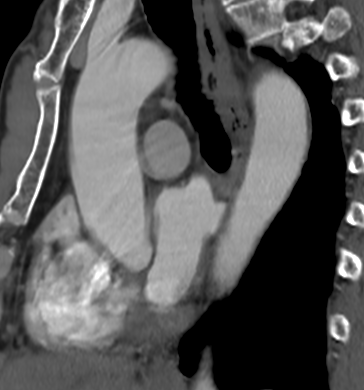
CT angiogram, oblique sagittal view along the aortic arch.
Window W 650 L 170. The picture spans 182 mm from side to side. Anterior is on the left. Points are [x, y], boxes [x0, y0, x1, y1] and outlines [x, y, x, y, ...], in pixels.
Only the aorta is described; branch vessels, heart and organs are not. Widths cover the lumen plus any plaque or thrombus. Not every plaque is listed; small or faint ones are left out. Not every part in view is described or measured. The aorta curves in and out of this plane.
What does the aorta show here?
Aorta from the ascending part to the arch [72, 40, 167, 231]: single lumen, without aneurysm or stenosis, up to about 33 mm wide on this picture.
Descending aorta outline [271, 73, 289, 80, 300, 92, 306, 128, 302, 156, 294, 178, 260, 231, 253, 254, 237, 273, 229, 299, 216, 304, 210, 299, 209, 283, 216, 238, 226, 212, 231, 211, 230, 203, 243, 186, 254, 148, 256, 88]: no aneurysm, dissection or stenosis, greatest width here about 26 mm. Non-calcified plaque or thrombus: outline [213, 263, 216, 264, 216, 275, 222, 282, 225, 278, 232, 279, 234, 273, 237, 274, 237, 283, 232, 286, 229, 299, 223, 301, 220, 299, 218, 302, 211, 299, 210, 288, 212, 286, 209, 283, 209, 269]; outline [227, 212, 232, 213, 230, 224, 221, 238, 220, 247, 216, 250, 216, 238, 226, 219]; [232, 205].